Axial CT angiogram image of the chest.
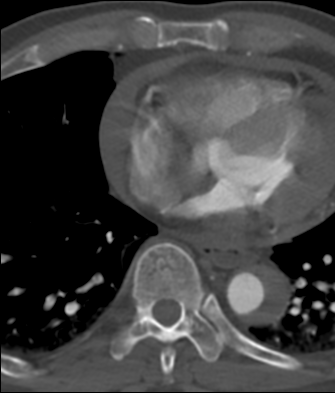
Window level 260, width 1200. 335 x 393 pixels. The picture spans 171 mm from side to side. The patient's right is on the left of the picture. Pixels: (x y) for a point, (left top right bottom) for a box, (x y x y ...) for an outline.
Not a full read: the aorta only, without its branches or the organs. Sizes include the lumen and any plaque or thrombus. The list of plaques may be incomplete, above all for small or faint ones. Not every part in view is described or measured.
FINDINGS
Descending aorta (227 265 285 323): non-enhancing wall thickening beside the lumen, about 30 mm across. Contrast-filled lumen: outline (243 272 252 274 261 282 264 296 260 304 252 311 237 313 229 303 227 289 231 280), along the right wall, 45% of the cross-section, about 460 HU. Wall thickening: outline (254 265 273 267 285 286 285 304 282 312 275 319 263 323 255 323 250 315 253 310 269 304 271 291 263 279 250 271), on the left side, about 60 HU.
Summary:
Non-enhancing wall thickening of the descending aorta.